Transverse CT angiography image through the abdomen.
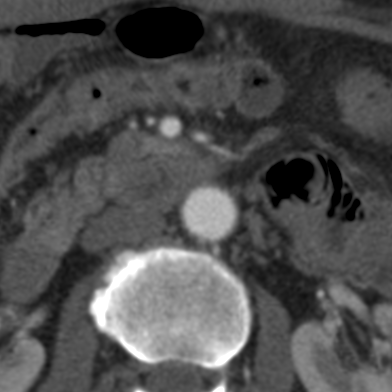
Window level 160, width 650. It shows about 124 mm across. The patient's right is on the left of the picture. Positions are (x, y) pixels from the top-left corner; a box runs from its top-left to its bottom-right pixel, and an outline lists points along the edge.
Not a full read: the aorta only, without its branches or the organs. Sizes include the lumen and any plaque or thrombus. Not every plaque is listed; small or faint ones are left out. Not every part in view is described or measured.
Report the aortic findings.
[{"segment": "abdominal aorta", "location": "(184, 188)-(234, 237)", "finding": "no aneurysm, dissection or stenosis", "size": "16 x 16 mm"}]